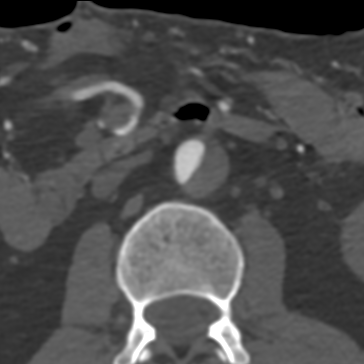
Axial CT angiogram image of the abdomen.
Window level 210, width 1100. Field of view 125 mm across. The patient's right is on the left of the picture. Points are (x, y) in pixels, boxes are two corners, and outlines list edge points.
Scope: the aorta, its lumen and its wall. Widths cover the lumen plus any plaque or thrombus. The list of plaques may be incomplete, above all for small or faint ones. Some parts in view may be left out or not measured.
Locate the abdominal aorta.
(176, 138)-(229, 196).
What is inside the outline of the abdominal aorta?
True lumen: (188, 156), on the right anterior side, near 500 HU. False lumen: (212, 169), on the left posterior side, near 60 HU.
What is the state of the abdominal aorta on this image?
Dissected, with a true and a false lumen.
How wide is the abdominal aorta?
20 x 18 mm.